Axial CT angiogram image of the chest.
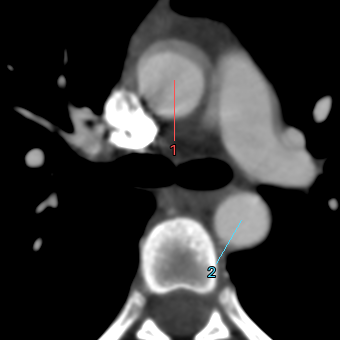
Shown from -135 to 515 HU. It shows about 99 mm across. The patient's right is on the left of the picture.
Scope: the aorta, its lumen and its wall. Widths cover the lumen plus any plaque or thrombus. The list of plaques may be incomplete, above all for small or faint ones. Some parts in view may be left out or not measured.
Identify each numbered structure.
1. Patent lumen of the ascending aorta.
2. Patent lumen of the descending thoracic aorta.
No aneurysm, dissection or stenosis here.